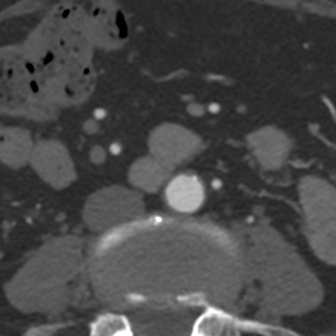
CT angiogram of the abdomen, axial slice.
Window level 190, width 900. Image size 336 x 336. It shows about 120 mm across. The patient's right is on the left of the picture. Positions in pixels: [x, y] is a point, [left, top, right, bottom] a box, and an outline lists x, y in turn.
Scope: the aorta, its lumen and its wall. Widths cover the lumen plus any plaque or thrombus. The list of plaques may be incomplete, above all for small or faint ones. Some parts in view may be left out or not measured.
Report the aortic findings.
[{"segment": "abdominal aorta", "location": "[168, 177, 201, 209]", "finding": "single lumen, without aneurysm or stenosis", "size": "measuring 13 by 12 mm", "patent lumen": "near 380 HU"}]